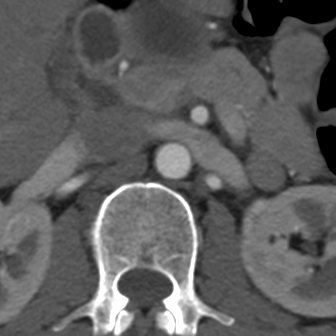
CT angiogram of the abdomen, axial slice.
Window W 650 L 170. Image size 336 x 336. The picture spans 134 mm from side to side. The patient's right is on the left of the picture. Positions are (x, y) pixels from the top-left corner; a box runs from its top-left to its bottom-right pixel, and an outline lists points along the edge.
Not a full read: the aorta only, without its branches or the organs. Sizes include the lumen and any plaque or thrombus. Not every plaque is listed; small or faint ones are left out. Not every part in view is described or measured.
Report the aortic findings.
Abdominal aorta (158, 143)-(189, 177): not aneurysmal, dissected or narrowed, about 14 mm across. Contrast-filled lumen: about 280 HU.